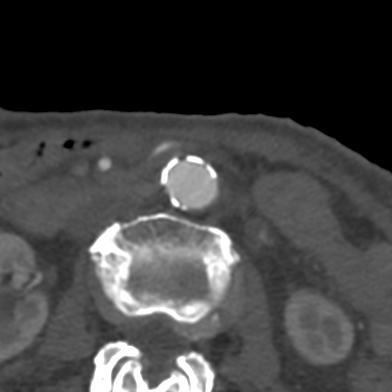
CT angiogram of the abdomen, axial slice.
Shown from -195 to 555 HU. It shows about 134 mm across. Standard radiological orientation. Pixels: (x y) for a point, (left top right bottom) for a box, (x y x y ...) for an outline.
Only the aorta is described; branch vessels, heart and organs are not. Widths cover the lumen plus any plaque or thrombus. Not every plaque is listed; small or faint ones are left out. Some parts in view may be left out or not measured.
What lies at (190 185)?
Patent lumen of the abdominal aorta.
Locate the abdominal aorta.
(162 156 216 208).
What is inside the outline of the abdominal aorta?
Patent lumen: outline (188 162 204 167 207 182 216 181 214 196 202 206 183 204 169 188 174 180 170 170 176 164 186 166), near 280 HU. Wall calcification: (164 177), along the right anterior wall; (175 202), on the right posterior side; (194 159), on the anterior side; (213 174), along the left anterior wall.
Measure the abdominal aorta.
About 19 mm across.
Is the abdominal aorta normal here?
Not aneurysmal, dissected or narrowed.